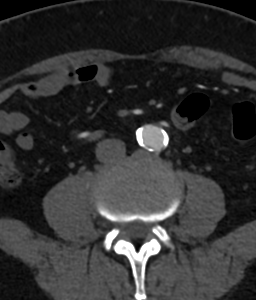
Transverse CT angiogram image through the abdomen.
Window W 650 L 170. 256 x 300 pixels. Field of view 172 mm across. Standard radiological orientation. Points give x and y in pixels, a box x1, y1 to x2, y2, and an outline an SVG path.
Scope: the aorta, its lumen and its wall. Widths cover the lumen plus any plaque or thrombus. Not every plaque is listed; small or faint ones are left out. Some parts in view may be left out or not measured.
FINDINGS
Abdominal aorta x1=136 y1=125 x2=168 y2=151: not aneurysmal, dissected or narrowed, about 17 mm wide, cut at a slant. Lumen: outline M148 125L157 127L162 135L161 140L163 144L158 150L144 142L143 131L145 128H148Z, near 250 HU. Calcified plaque: (x=139, y=131), on the right side; (x=166, y=140), along the left wall.
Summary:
No aneurysm, dissection or stenosis here. Atherosclerosis, with calcified plaque.